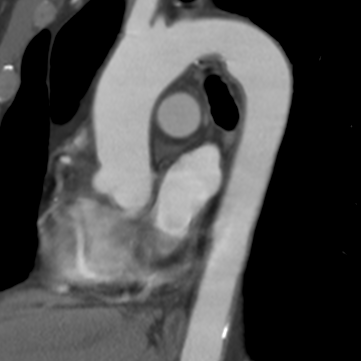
Oblique sagittal (candy-cane) CT angiogram reformat of the thoracic aorta.
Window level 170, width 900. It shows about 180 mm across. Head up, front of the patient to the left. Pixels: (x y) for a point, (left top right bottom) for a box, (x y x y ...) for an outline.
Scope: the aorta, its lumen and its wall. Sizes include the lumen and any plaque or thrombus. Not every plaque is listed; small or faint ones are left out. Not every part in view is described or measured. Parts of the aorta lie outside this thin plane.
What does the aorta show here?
Aorta from the ascending part to the diaphragm outline (137 18 162 18 164 26 201 18 246 23 274 43 288 69 284 127 235 278 227 312 231 325 218 360 180 359 211 250 208 239 245 131 246 94 217 52 202 55 153 102 147 167 103 175 94 127 97 87 127 22): not aneurysmal, dissected or narrowed, up to about 32 mm wide on this picture. Non-calcified wall material: (210 242), about 50 HU. Calcified plaque: (224 333).